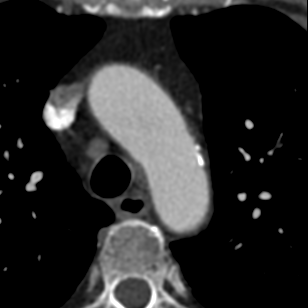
CT angiogram of the upper chest, axial slice.
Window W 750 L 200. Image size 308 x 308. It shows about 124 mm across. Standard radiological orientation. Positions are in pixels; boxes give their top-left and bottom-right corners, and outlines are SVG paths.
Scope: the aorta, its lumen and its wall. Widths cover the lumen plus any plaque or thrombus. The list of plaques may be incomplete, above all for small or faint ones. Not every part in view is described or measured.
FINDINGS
Aortic arch outline M112 66L131 68L152 81L174 106L187 135L201 148L207 202L204 213L194 225L175 230L162 218L143 164L95 115L90 101V88L94 78Z: single lumen, without aneurysm or stenosis, seen along its length, about 26 mm in width. Contrast-filled lumen: about 330 HU. Calcified plaque: (x=200, y=161).
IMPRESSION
No aneurysm, dissection or stenosis here. Atherosclerosis, with calcified plaque.